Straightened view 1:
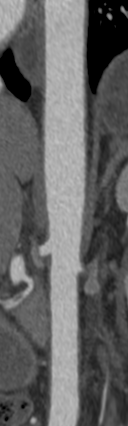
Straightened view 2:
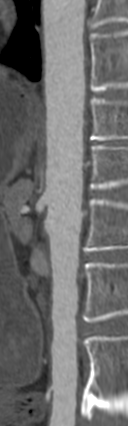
CT angiogram: the aorta straightened along its center line, two perpendicular views.
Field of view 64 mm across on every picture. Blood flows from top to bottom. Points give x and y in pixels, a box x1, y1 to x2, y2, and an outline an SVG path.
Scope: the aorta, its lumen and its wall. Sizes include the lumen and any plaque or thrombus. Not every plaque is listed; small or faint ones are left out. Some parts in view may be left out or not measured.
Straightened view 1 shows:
Aorta from the descending thoracic part to the abdominal part x1=45 y1=0 x2=83 y2=425: no aneurysm, dissection or stenosis, up to about 18 mm wide on this picture.
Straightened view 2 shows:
Aorta from the descending thoracic part to the abdominal part x1=44 y1=0 x2=83 y2=425: single lumen, without aneurysm or stenosis, greatest width here about 18 mm.
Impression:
No aneurysm, dissection or stenosis here.